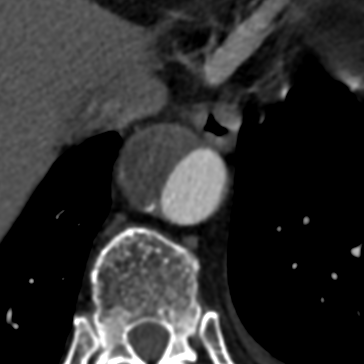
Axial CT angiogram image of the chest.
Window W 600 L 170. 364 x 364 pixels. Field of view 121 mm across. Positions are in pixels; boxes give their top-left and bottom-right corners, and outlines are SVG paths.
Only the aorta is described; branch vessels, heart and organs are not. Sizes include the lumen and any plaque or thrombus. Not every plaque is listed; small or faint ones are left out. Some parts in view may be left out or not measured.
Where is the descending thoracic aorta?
Outline M156 127H176L190 133L212 151L223 166L219 198L198 221L178 223L162 213L148 211L137 204L123 186L121 159L127 145L137 135Z.
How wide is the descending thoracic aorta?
36 x 30 mm.
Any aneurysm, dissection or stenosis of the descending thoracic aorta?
Dissected segment.
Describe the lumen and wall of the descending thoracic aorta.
True lumen: outline M198 149H208L219 158L223 166V186L215 206L204 217L192 223H178L163 212L161 196L175 168Z, along the left posterior wall. Non-calcified plaque or thrombus: (x=150, y=161), on the right anterior side.